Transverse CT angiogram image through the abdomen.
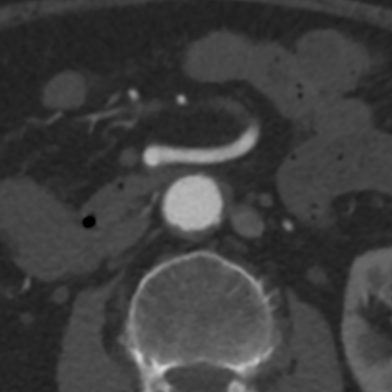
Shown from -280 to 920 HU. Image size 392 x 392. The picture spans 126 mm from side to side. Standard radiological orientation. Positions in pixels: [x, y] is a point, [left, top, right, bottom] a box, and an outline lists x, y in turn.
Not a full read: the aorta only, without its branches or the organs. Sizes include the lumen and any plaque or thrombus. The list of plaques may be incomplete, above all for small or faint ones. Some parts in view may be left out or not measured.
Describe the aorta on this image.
Abdominal aorta outline [194, 174, 219, 180, 228, 189, 228, 212, 205, 238, 180, 240, 165, 217, 163, 199, 178, 178]: not aneurysmal, dissected or narrowed, diameter about 21 mm. Patent lumen: outline [194, 174, 209, 176, 216, 183, 222, 197, 220, 221, 203, 229, 181, 231, 167, 221, 163, 199, 178, 178]. Non-calcified plaque or thrombus: outline [172, 226, 181, 232, 209, 228, 210, 233, 201, 240, 193, 236, 180, 240, 171, 231], along the posterior wall; [224, 191], on the left anterior side.